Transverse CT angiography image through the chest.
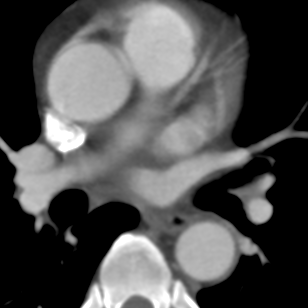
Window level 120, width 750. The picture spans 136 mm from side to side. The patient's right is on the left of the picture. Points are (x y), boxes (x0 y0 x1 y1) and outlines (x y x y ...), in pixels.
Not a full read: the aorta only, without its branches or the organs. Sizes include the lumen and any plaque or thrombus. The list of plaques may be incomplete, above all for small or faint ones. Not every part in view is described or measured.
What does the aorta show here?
Ascending aorta (48 43 129 120): borderline calibre; not dissected or narrowed, 37 x 34 mm. Lumen: about 270 HU.
Descending aorta (179 224 233 278): unremarkable, 25 x 24 mm. Lumen: near 270 HU.